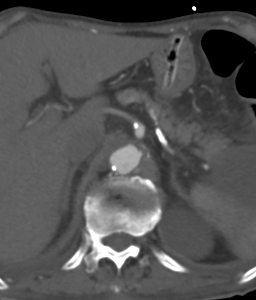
CT angiography of the aorta, axial slice.
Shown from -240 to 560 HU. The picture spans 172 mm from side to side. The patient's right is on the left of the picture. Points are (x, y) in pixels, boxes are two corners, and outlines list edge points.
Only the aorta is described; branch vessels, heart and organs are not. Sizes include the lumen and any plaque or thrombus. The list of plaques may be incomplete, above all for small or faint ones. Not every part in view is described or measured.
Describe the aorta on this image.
Aorta (108, 141)-(148, 173): wall thickening from plaque or thrombus, without a tight stenosis, measuring 27 by 22 mm. Lumen: outline (128, 145) (135, 147) (141, 155) (134, 167) (128, 172) (120, 173) (117, 170) (117, 166) (111, 163) (110, 158) (116, 151), taking 60% of the vessel's area, about 300 HU. Non-calcified plaque or thrombus: (121, 145), along the anterior wall, about 60 HU. Wall calcification: (114, 168), on the right posterior side.